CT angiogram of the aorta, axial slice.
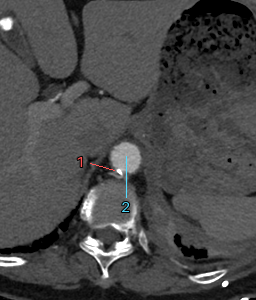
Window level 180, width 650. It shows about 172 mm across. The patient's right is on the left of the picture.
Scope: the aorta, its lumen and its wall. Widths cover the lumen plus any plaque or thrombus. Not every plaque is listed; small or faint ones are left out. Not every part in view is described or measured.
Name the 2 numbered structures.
1. Wall calcification in the aorta.
2. Lumen of the aorta.
No aneurysm, dissection or stenosis here. Atherosclerosis, with calcified plaque.